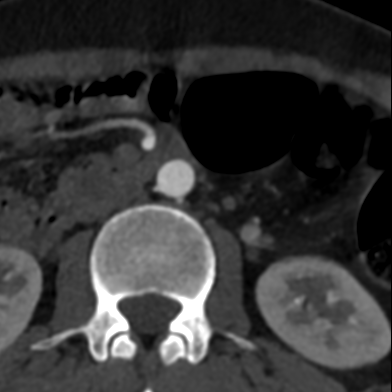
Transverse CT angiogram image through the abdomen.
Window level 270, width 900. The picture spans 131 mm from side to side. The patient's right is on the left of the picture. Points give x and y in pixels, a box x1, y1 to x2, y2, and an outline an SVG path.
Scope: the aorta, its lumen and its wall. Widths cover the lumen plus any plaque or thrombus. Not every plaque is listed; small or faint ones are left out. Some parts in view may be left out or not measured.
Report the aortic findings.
Abdominal aorta: x1=157 y1=162 x2=192 y2=195
- finding: normal
- size: about 12 mm across
- patent lumen: near 430 HU